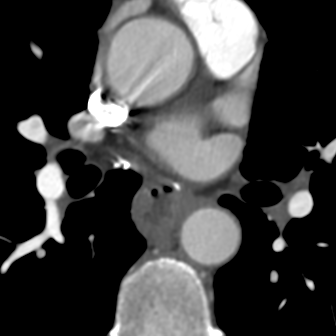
CT angiogram of the chest, axial slice.
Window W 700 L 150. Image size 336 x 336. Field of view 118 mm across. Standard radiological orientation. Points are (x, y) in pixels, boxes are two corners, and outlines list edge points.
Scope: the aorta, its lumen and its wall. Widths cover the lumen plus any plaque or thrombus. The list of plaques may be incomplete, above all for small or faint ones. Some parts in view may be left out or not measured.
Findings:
Proximal ascending aorta outline (135, 19) (160, 19) (170, 23) (185, 35) (192, 49) (191, 68) (185, 80) (171, 94) (153, 103) (136, 103) (122, 96) (108, 77) (108, 53) (112, 40): single lumen, without aneurysm or stenosis, about 30 mm across.
Descending aorta outline (199, 209) (223, 211) (238, 230) (234, 250) (217, 263) (201, 263) (193, 259) (182, 244) (182, 226): no aneurysm, dissection or stenosis, about 20 mm across.
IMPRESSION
No aneurysm, dissection or stenosis here.